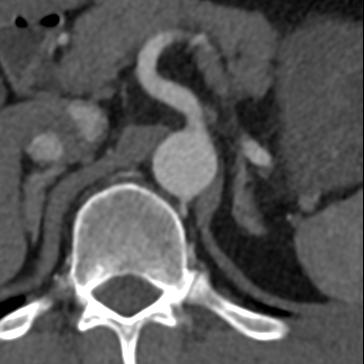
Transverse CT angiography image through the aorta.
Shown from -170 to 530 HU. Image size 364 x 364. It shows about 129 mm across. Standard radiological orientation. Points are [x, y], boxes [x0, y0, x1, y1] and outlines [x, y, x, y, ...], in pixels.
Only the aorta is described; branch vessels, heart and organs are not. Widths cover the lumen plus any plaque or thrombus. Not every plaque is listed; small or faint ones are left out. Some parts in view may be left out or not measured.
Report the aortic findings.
Aorta [153, 126, 214, 198]: no aneurysm, dissection or stenosis, 25 x 21 mm.